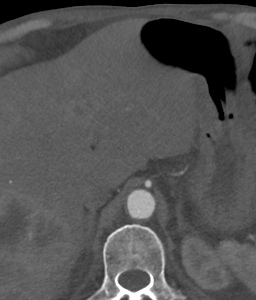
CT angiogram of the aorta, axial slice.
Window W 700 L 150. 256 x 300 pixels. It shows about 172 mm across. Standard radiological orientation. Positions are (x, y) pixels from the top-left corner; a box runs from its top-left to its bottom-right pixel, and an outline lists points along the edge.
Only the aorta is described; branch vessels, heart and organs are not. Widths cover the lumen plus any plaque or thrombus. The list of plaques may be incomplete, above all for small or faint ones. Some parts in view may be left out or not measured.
Aorta:
Aorta (126, 190)-(154, 218): no aneurysm, dissection or stenosis, diameter about 20 mm.
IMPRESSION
No aneurysm, dissection or stenosis here.